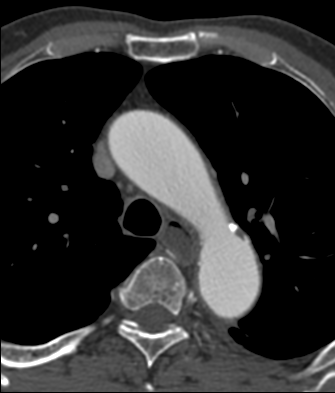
CT angiography of the upper chest, axial slice.
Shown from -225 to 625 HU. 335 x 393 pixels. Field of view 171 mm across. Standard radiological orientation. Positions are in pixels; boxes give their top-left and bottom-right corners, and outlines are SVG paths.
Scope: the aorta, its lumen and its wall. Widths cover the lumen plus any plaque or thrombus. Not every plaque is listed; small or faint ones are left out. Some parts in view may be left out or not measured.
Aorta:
Aortic arch outline M133 111L160 115L181 131L198 153L224 220L236 225L238 238L249 241L257 271V291L249 306L237 315H219L200 291L198 255L202 248L198 237L202 230L180 211L143 189L115 160L109 142L111 127L122 115Z: single lumen, without dissection or stenosis; this cut does not show the true width, cut lengthwise, about 34 mm wide. Wall calcification: (x=232, y=227).
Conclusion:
No dissection or stenosis here. Atherosclerosis, with calcified plaque.